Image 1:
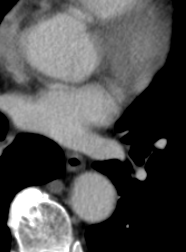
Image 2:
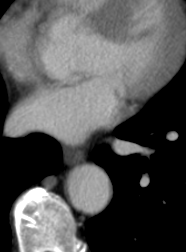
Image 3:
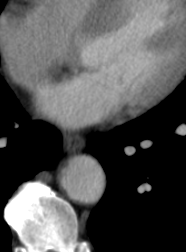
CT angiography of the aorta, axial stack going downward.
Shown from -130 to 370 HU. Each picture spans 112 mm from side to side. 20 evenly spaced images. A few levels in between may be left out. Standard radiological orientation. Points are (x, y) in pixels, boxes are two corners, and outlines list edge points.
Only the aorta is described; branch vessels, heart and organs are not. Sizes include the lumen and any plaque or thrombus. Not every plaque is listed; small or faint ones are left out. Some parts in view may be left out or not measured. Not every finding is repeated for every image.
Image 2. Descending aorta outline (83, 165) (94, 165) (108, 177) (108, 199) (97, 212) (85, 212) (77, 208) (65, 193) (65, 182) (68, 175) (77, 166): not aneurysmal, dissected or narrowed, 30 x 26 mm.
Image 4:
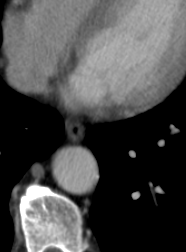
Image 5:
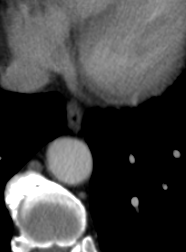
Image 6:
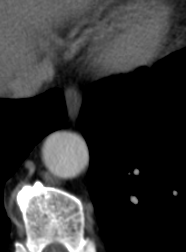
Image 4. Descending aorta outline (69, 147) (85, 149) (94, 159) (97, 178) (92, 186) (84, 192) (75, 193) (68, 191) (58, 183) (54, 175) (54, 161) (57, 155) (64, 148): no aneurysm, dissection or stenosis, measuring 29 by 26 mm.
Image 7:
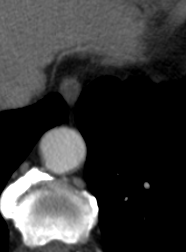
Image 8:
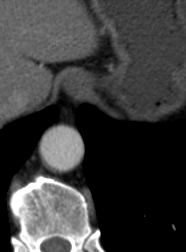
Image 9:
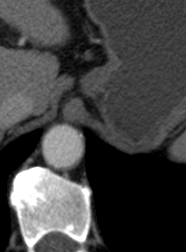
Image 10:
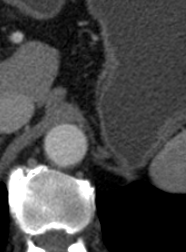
Image 10. Aorta outline (60, 124) (74, 125) (86, 140) (86, 149) (82, 157) (77, 162) (65, 166) (58, 166) (48, 156) (45, 149) (47, 133): not aneurysmal, dissected or narrowed, diameter about 25 mm.
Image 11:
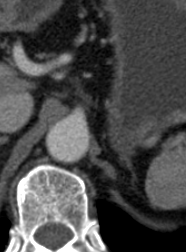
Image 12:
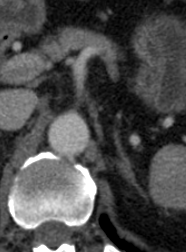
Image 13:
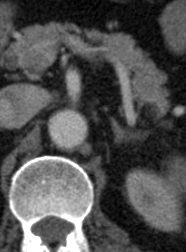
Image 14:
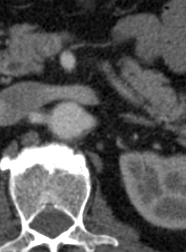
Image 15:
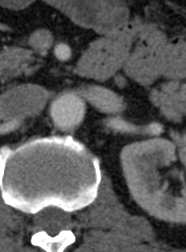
Image 11. Aorta outline (67, 116) (83, 120) (86, 123) (88, 132) (87, 150) (73, 161) (57, 159) (49, 151) (46, 143) (49, 128): not aneurysmal, dissected or narrowed, measuring 28 by 25 mm.
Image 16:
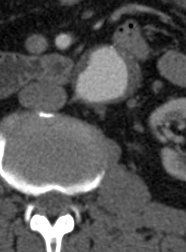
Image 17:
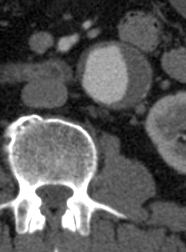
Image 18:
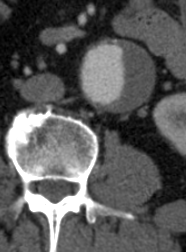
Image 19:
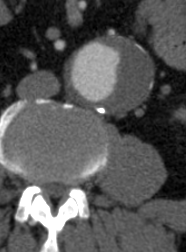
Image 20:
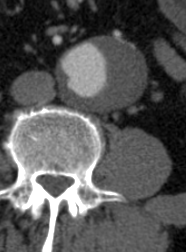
Image 18. Abdominal aorta outline (108, 38) (124, 38) (137, 44) (147, 54) (153, 67) (153, 83) (147, 96) (137, 106) (124, 112) (109, 112) (95, 106) (85, 96) (79, 82) (79, 67) (85, 54) (95, 44): aneurysmal, 45 x 45 mm. Lumen: (103, 74), on the right side. Non-calcified plaque or thrombus: (110, 41), on the anterior side; (138, 75), on the left side.
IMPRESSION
Aneurysm of the abdominal aorta, seen from images 16 to 20, widest on image 19 (short axis about 47 mm). Calcified and non-calcified wall material.